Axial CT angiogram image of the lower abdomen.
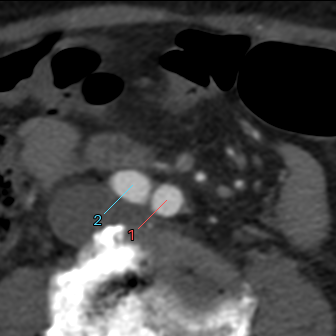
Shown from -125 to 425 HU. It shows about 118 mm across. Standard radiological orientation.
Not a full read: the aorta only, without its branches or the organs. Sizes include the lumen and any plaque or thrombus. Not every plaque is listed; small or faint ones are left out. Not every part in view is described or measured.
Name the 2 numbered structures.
1. Patent lumen of the left iliac artery.
2. Patent lumen of the right iliac artery.
No aneurysm, dissection or stenosis here.